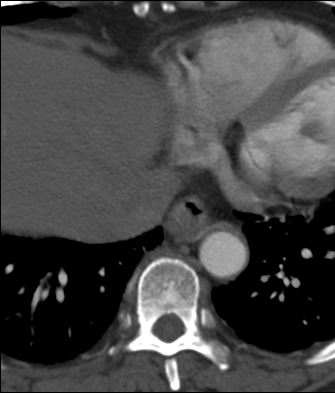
Axial CT angiography image of the chest.
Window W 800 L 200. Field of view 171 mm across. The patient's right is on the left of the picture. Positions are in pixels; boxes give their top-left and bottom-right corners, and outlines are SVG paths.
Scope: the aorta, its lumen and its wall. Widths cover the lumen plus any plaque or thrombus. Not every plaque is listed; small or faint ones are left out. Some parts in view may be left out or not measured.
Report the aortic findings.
Descending thoracic aorta x1=202 y1=233 x2=244 y2=274: no aneurysm, dissection or stenosis, 22 x 21 mm.